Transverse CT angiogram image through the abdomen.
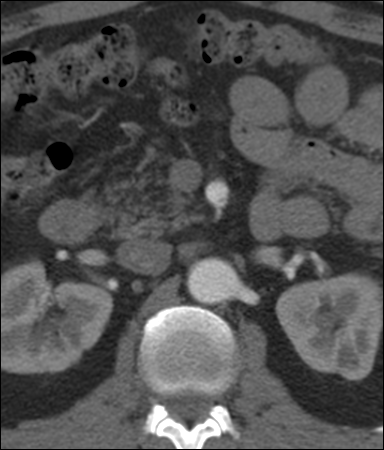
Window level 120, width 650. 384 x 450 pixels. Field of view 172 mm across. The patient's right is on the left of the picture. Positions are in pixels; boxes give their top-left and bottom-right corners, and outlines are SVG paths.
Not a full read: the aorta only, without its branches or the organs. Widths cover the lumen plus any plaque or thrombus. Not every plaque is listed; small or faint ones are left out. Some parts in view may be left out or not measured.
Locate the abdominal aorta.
x1=189 y1=261 x2=236 y2=300.
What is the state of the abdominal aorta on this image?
No aneurysm, dissection or stenosis.
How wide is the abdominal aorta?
22 x 18 mm.
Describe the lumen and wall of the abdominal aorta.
Lumen: about 240 HU.